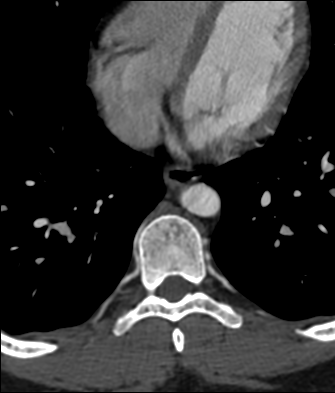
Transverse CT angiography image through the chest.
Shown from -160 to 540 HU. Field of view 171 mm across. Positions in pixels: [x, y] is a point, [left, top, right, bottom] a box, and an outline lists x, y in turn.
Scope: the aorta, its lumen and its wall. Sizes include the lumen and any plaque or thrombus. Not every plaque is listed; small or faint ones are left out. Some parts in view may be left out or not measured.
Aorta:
Descending thoracic aorta [182, 185, 218, 215]: normal, about 15 mm wide, cut at a slant. Lumen: about 300 HU.
Impression:
Normal aorta here.